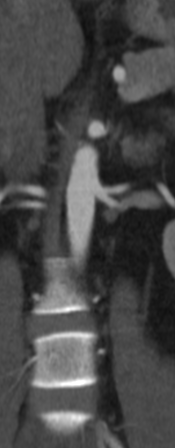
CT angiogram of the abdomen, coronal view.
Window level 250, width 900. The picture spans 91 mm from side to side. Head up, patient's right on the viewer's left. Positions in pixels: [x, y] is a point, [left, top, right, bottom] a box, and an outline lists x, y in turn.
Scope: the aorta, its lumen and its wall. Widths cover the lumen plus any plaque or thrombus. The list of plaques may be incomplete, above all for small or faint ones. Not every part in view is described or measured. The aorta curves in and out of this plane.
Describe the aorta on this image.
Abdominal aorta: outline [83, 147, 91, 147, 96, 154, 96, 177, 101, 188, 101, 196, 93, 201, 86, 246, 82, 254, 74, 254, 65, 195, 70, 182, 75, 154, 78, 149]
- finding: single lumen, without aneurysm or stenosis
- size: up to about 16 mm wide on this picture